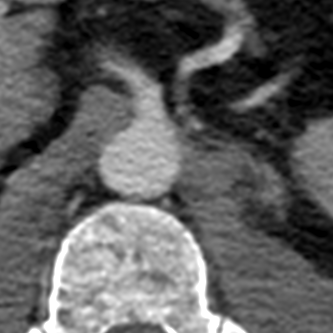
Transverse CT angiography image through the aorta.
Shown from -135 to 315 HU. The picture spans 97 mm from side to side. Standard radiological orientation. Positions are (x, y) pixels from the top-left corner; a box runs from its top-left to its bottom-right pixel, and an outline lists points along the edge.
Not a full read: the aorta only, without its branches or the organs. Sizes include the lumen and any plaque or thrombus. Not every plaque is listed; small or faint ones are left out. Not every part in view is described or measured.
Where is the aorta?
(98, 112)-(183, 196).
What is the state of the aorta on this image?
Not aneurysmal, dissected or narrowed.
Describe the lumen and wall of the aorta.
Patent lumen: about 170 HU.
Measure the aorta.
26 x 22 mm.